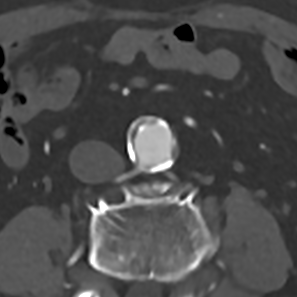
Axial CT angiography image of the abdomen.
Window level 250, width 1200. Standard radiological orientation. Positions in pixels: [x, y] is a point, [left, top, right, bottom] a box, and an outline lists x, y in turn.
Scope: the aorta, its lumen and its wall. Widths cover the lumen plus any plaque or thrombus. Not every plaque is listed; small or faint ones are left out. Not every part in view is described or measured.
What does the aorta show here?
[{"segment": "abdominal aorta", "location": "outline [142, 123, 163, 123, 168, 126, 177, 156, 167, 166, 140, 168, 130, 156, 130, 137]", "finding": "single lumen, without aneurysm or stenosis", "lumen": "outline [155, 126, 162, 132, 170, 132, 170, 152, 140, 168, 134, 140]", "wall calcification": "[132, 155], on the right posterior side; [168, 164], on the left posterior side"}]